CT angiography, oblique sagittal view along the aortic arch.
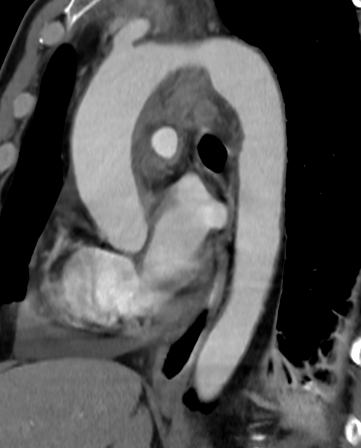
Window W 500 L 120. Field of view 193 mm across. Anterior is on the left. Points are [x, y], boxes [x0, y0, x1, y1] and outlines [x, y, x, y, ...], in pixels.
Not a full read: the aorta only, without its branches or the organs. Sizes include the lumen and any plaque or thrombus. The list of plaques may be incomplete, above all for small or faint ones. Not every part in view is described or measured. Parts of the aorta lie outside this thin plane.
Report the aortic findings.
Aorta from the ascending part to the descending thoracic part [72, 40, 285, 396]: no aneurysm, dissection or stenosis, greatest width here about 31 mm.